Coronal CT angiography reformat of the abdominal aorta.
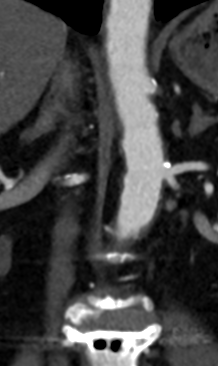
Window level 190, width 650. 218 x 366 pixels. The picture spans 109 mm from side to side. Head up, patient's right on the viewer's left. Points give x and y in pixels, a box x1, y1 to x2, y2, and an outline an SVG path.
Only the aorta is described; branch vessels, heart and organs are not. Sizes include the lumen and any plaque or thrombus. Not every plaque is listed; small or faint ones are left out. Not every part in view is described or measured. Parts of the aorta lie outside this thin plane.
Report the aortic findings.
Aorta from the descending thoracic part to the abdominal part outline M107 0H150L151 7L143 52L156 86L147 97L171 169L169 185L158 192L159 212L139 238L115 237L112 225L127 172L108 39L99 37Z: single lumen, without aneurysm or stenosis, only partly in this plane. Non-calcified wall material: (x=103, y=35); (x=106, y=10); (x=142, y=231). Wall calcification: (x=167, y=165).